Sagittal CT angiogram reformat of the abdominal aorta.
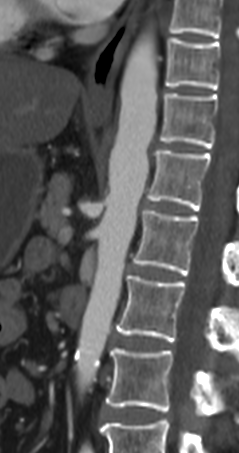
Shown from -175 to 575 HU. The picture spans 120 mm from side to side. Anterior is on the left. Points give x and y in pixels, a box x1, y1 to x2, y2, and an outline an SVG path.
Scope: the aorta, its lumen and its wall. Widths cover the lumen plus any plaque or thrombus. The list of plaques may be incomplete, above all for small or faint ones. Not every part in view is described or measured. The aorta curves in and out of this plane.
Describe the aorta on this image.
Aorta from the diaphragm to the abdominal part outline M139 45H150L155 72L153 132L145 148L147 170L99 365L92 374L95 379L82 382L75 352L99 268L96 231L111 190V156L119 133L116 101L123 99L129 62Z: no aneurysm, dissection or stenosis, up to about 20 mm wide on this picture. Non-calcified plaque or thrombus: (x=117, y=123); (x=119, y=104). Calcified plaque: (x=77, y=356).